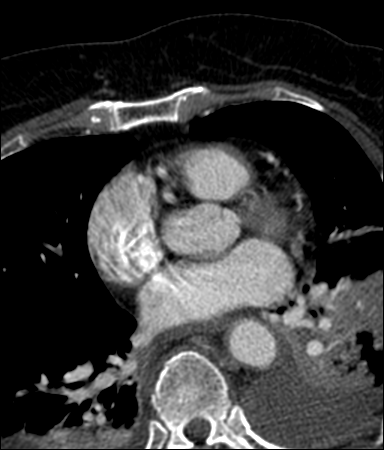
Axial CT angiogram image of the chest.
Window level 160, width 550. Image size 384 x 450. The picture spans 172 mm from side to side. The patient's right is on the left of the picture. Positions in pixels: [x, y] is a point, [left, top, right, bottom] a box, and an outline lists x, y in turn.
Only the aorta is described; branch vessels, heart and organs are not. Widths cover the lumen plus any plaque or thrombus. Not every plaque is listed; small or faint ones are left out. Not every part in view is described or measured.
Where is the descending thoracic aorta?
Outline [244, 320, 260, 324, 275, 341, 275, 356, 266, 365, 252, 365, 237, 359, 230, 349, 233, 330].
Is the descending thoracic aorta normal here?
Not aneurysmal, dissected or narrowed.
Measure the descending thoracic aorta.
22 x 19 mm.
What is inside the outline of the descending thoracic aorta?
Contrast-filled lumen: near 270 HU.